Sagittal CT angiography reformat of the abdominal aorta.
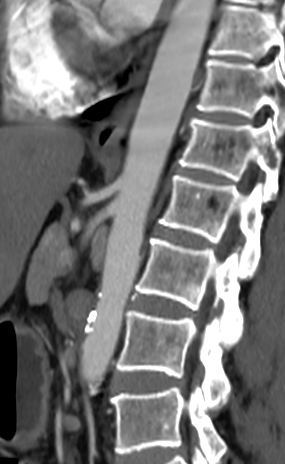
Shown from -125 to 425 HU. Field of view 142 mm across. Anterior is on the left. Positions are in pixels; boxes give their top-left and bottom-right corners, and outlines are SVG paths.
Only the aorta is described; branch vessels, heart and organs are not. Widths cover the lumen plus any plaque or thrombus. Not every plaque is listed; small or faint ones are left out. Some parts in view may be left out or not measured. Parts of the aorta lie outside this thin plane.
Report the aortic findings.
Aorta from the descending thoracic part to the abdominal part outline M181 0H212L188 92L145 210L139 259L123 303L113 349L96 392H89L81 349L88 337V316L95 309L99 286L104 280L108 244L115 222L114 204L120 193L119 181L125 171L131 132L159 48Z: not aneurysmal, dissected or narrowed, greatest width here about 20 mm. Wall calcification: (x=92, y=316); (x=100, y=294).